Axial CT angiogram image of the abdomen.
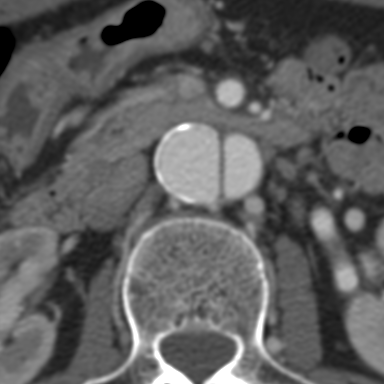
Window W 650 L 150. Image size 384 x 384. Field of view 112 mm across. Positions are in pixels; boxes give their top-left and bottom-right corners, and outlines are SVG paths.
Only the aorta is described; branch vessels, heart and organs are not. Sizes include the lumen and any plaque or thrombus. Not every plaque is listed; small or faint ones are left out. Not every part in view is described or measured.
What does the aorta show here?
Abdominal aorta x1=152 y1=118 x2=261 y2=205: dissected, with a true and a false lumen, 33 x 24 mm. True lumen: (x=249, y=170), along the left wall. False lumen: (x=190, y=166), on the right side, about 270 HU. Wall calcification: (x=183, y=127), on the right anterior side.